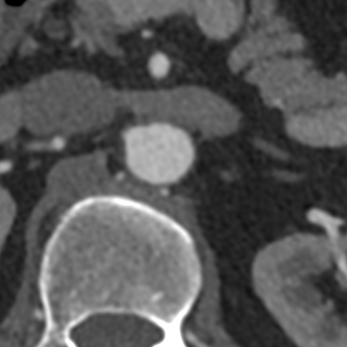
Transverse CT angiogram image through the aorta.
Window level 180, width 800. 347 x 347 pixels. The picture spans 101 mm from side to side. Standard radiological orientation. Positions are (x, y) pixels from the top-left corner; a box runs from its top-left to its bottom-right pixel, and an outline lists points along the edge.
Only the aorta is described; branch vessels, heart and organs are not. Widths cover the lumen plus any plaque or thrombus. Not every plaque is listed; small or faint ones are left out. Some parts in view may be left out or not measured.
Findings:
Aorta (126, 124)-(191, 183): no aneurysm, dissection or stenosis, 20 x 18 mm. Lumen: about 340 HU.
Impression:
No aneurysm, dissection or stenosis here.